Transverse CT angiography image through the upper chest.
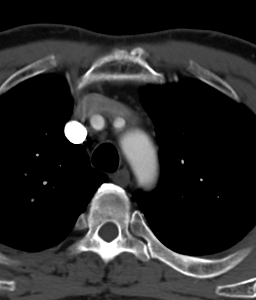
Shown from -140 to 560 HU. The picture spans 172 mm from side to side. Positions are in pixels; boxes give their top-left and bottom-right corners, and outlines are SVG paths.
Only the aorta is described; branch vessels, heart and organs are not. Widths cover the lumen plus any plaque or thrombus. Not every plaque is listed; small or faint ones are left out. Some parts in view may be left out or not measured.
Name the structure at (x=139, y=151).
Contrast-filled lumen of the aortic arch.
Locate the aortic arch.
x1=120 y1=130 x2=156 y2=186.
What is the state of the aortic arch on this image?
No aneurysm, dissection or stenosis.
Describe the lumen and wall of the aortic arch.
Contrast-filled lumen: near 340 HU.
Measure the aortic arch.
Cut lengthwise, about 19 mm wide.